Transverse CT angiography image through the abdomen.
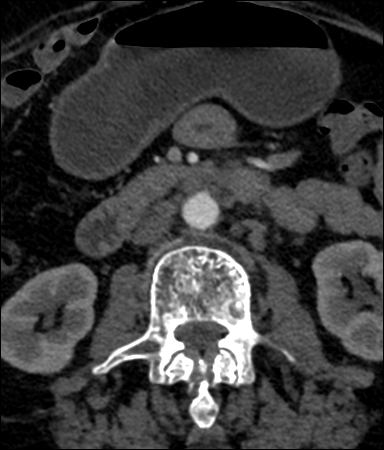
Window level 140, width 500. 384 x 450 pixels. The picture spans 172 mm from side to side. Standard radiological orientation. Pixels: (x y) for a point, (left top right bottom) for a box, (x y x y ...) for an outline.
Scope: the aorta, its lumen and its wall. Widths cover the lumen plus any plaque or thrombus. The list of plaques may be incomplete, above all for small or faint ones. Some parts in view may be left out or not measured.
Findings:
Abdominal aorta outline (197 192 212 195 221 207 218 222 206 231 190 228 182 217 183 204): not aneurysmal, dissected or narrowed, measuring 18 by 18 mm. Patent lumen: about 240 HU.
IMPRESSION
No aneurysm, dissection or stenosis here.